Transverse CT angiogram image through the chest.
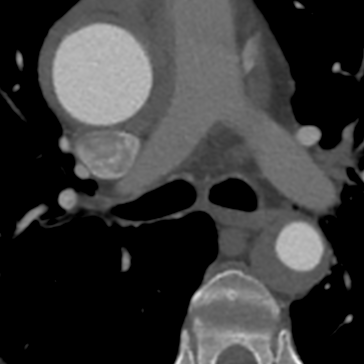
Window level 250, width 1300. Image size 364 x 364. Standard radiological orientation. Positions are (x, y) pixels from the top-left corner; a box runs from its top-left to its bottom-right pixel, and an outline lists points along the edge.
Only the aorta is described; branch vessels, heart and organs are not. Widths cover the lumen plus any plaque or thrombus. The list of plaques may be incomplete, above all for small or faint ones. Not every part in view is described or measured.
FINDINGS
Descending thoracic aorta (256, 220)-(326, 290): dissection, with two lumens. True lumen: outline (291, 223) (307, 223) (321, 239) (323, 249) (319, 262) (309, 270) (296, 270) (276, 255) (276, 240) (281, 230), on the left anterior side. False lumen: (276, 272), on the right posterior side, about 50 HU.
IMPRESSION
Dissection of the descending thoracic aorta.